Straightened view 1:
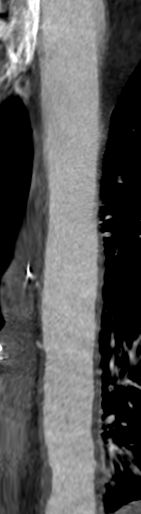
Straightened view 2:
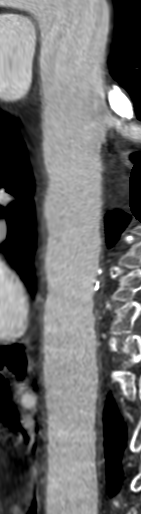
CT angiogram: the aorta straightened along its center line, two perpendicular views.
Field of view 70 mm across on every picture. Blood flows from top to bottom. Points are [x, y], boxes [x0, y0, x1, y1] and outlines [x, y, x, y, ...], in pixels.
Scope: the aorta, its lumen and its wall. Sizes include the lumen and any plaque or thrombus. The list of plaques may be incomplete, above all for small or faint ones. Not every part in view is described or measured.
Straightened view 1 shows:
Aorta from the ascending part to the descending thoracic part [39, 0, 104, 513]: single lumen, without aneurysm or stenosis, up to about 30 mm wide on this picture. Non-calcified wall material: outline [42, 436, 45, 438, 48, 463, 52, 473, 51, 495, 47, 500, 45, 511, 41, 509, 44, 497, 42, 487, 45, 481, 45, 470, 43, 469, 45, 466, 41, 460, 43, 454, 40, 452]; [97, 303]; outline [95, 338, 98, 339, 99, 368, 94, 420, 103, 458, 98, 505, 93, 492, 97, 475, 94, 473, 96, 461, 90, 431].
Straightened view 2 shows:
Aorta from the ascending part to the descending thoracic part [31, 0, 112, 513]: no aneurysm, dissection or stenosis, greatest width here about 32 mm. Non-calcified wall material: [43, 492]; [97, 459]. Calcified plaque: [96, 287]; [99, 271].
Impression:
No aneurysm, dissection or stenosis here. Atherosclerosis, with calcified plaque and non-calcified plaque or thrombus.